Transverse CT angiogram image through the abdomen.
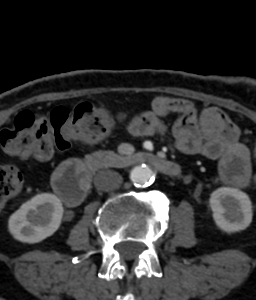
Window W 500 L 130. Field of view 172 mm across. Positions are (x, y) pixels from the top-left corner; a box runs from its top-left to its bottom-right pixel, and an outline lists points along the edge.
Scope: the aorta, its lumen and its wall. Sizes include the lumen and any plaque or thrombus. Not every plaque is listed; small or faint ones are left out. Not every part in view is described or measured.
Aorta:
Abdominal aorta (132, 165)-(153, 186): not aneurysmal, dissected or narrowed, about 15 mm across. Patent lumen: about 230 HU. Calcified plaque: (143, 165), on the anterior side; (151, 181), along the left posterior wall.
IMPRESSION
No aneurysm, dissection or stenosis here. Atherosclerosis, with calcified plaque.